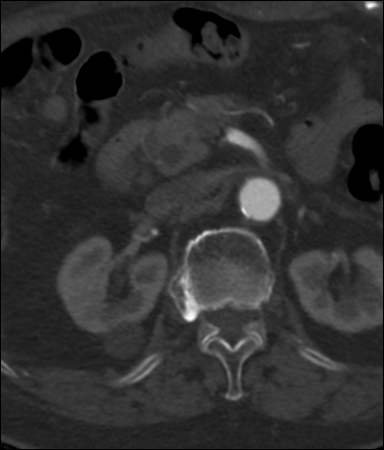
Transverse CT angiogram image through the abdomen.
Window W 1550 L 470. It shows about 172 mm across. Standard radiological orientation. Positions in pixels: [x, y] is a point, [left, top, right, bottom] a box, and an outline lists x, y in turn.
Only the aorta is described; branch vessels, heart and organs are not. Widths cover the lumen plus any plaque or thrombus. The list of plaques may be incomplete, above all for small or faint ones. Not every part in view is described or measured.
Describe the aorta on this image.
Abdominal aorta [240, 177, 279, 219]: not aneurysmal, dissected or narrowed, 20 x 18 mm. Wall calcification: [244, 211], on the right posterior side.